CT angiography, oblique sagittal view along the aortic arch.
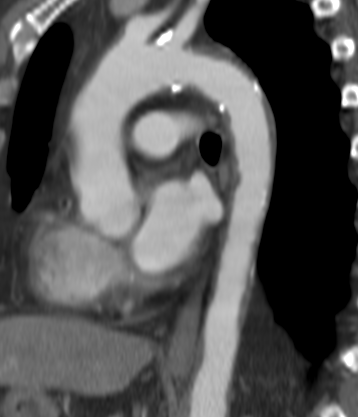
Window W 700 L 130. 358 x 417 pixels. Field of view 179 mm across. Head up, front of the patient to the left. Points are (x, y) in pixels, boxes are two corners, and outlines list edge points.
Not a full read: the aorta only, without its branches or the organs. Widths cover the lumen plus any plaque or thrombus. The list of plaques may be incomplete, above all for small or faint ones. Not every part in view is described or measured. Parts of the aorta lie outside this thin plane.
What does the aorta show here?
[{"segment": "aorta from the ascending part to the diaphragm", "location": "outline (122, 24) (153, 34) (171, 29) (184, 47) (250, 72) (274, 123) (271, 186) (253, 250) (228, 416) (183, 416) (236, 185) (236, 141) (218, 102) (202, 91) (147, 93) (121, 120) (120, 151) (79, 151) (73, 146) (77, 139) (67, 135) (72, 99)", "finding": "single lumen, without aneurysm or stenosis", "size": "greatest width here about 32 mm", "non-calcified plaque or thrombus": "outline (203, 326) (205, 331) (202, 335) (202, 363) (192, 387) (189, 416) (183, 416) (186, 411) (189, 377) (193, 373) (196, 347) (199, 345) (200, 330); outline (248, 270) (251, 271) (250, 286) (244, 305) (241, 307) (240, 301) (245, 290); outline (263, 99) (268, 104) (268, 110) (274, 123) (273, 149) (270, 148)", "calcified plaque": "(165, 37); (174, 88); (221, 107); (256, 88)"}]